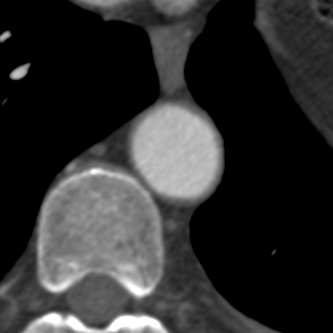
CT angiogram of the chest, axial slice.
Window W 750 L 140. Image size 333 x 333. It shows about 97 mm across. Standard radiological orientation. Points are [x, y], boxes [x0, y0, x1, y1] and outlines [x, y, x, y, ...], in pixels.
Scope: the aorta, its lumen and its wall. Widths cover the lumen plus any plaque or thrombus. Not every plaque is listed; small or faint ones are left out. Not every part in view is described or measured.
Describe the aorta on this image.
Descending thoracic aorta: outline [160, 102, 181, 102, 198, 109, 209, 120, 221, 144, 221, 176, 197, 200, 165, 200, 128, 160, 128, 127, 144, 109]
- finding: not aneurysmal, dissected or narrowed
- size: diameter about 29 mm
- non-calcified plaque or thrombus: [132, 130], along the right anterior wall, about 40 HU